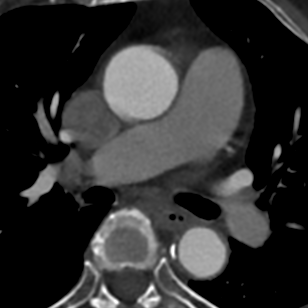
CT angiography of the chest, axial slice.
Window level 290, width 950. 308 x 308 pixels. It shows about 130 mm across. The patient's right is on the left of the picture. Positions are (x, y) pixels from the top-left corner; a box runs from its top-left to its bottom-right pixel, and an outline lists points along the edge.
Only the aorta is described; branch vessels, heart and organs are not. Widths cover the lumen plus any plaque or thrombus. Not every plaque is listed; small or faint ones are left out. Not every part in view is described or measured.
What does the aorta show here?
Ascending aorta: (104, 45)-(177, 120)
- finding: no aneurysm, dissection or stenosis
- size: 33 x 31 mm
- contrast-filled lumen: about 440 HU
Descending aorta: (170, 227)-(226, 277)
- finding: not aneurysmal, dissected or narrowed
- size: 24 x 21 mm
- calcified plaque: (172, 249), on the right side